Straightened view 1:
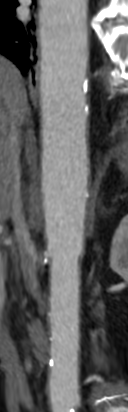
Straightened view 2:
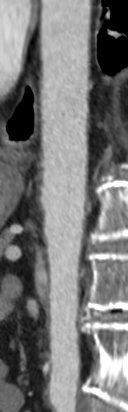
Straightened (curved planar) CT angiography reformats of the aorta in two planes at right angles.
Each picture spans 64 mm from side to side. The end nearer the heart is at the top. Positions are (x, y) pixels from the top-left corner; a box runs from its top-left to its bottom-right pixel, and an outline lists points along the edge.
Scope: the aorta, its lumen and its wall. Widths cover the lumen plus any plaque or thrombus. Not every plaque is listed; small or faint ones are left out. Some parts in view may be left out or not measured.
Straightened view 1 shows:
Aorta from the descending thoracic part to the abdominal part (37, 0)-(89, 411): single lumen, without aneurysm or stenosis, greatest width here about 24 mm. Wall calcification: (51, 362); (72, 411); (85, 87); (86, 108).
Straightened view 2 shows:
Aorta from the descending thoracic part to the abdominal part (39, 0)-(90, 411): single lumen, without aneurysm or stenosis, up to about 24 mm wide on this picture.
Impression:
No aneurysm, dissection or stenosis here. Atherosclerosis, with aortic wall calcification.